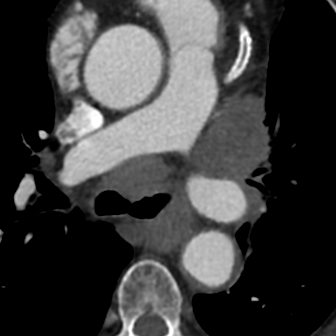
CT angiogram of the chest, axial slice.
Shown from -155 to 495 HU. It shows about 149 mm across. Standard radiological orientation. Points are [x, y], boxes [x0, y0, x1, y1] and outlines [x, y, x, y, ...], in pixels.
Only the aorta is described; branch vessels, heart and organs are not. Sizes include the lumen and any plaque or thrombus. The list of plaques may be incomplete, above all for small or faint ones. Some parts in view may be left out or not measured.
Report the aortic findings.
Ascending aorta [84, 25, 161, 108]: single lumen, without dissection or stenosis; this cut does not show the true width, about 33 mm wide, cut at a slant.
Descending thoracic aorta [181, 231, 239, 288]: not aneurysmal, dissected or narrowed, about 26 mm across. Non-calcified wall material: [190, 277], on the right posterior side; [235, 267], along the left wall.